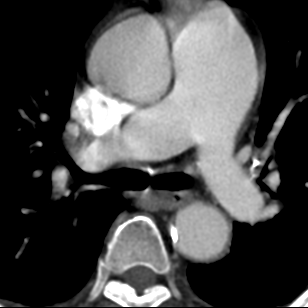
Transverse CT angiogram image through the chest.
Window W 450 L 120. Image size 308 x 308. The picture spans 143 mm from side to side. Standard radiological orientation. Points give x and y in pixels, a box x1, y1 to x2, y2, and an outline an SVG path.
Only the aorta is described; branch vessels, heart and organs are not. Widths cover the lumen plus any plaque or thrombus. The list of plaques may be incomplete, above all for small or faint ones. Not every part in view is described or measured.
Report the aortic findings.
[{"segment": "ascending aorta", "location": "x1=90 y1=20 x2=171 y2=102", "finding": "borderline calibre; not dissected or narrowed", "size": "about 39 mm across"},
{"segment": "descending aorta", "location": "x1=170 y1=203 x2=228 y2=258", "finding": "not aneurysmal, dissected or narrowed", "size": "about 26 mm across", "wall calcification": "(x=174, y=236), along the right wall"}]